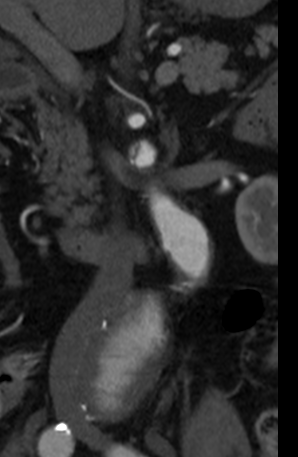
CT angiography of the abdomen, coronal view.
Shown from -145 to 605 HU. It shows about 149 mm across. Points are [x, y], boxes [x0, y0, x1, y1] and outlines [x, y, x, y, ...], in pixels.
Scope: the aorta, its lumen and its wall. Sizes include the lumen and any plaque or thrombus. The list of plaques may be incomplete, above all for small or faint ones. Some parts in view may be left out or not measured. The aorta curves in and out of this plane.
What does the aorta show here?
Abdominal aorta outline [149, 190, 168, 190, 177, 202, 184, 205, 204, 223, 205, 231, 212, 240, 212, 254, 215, 258, 211, 266, 206, 268, 210, 272, 193, 279, 183, 269, 172, 269, 168, 256, 159, 246, 158, 235, 150, 222, 151, 213, 147, 209, 147, 198, 144, 196, 144, 193]: no aneurysm, dissection or stenosis, up to about 24 mm wide on this picture. Patent lumen: outline [155, 192, 168, 197, 180, 210, 193, 215, 203, 226, 208, 238, 209, 254, 206, 272, 201, 276, 197, 278, 189, 276, 177, 266, 170, 253, 165, 252, 161, 234, 151, 211, 151, 198], near 310 HU. Non-calcified wall material: [149, 195]; [167, 194]; [212, 259].
Abdominal aorta outline [174, 270, 193, 280, 210, 273, 210, 281, 169, 292, 160, 303, 170, 336, 161, 340, 155, 378, 130, 416, 90, 417, 81, 406, 77, 365, 95, 331, 128, 293, 174, 288]: aneurysmal dilatation, only partly in this plane. Patent lumen: [131, 345], near 220 HU. Non-calcified wall material: [131, 393]. Wall calcification: [83, 407]; [104, 324].